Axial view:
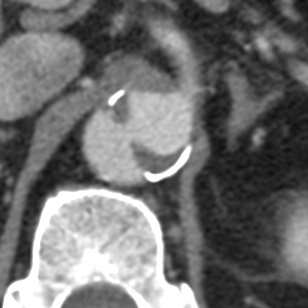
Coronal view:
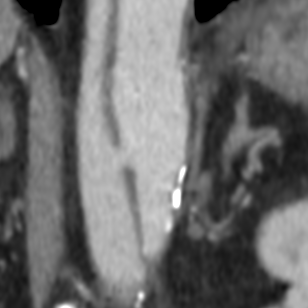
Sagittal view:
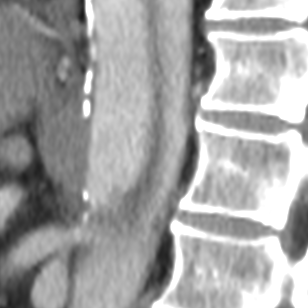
CT angiography close-ups of the aorta: axial, coronal and sagittal.
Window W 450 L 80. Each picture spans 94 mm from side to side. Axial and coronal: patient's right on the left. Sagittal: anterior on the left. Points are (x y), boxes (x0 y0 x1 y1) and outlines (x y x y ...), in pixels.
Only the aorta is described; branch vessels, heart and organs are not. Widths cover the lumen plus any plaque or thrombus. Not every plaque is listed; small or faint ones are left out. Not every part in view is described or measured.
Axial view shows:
Abdominal aorta: (86 86 192 184)
- finding: dissected, with a true and a false lumen
- size: diameter about 31 mm
- true lumen: (109 147), along the right posterior wall, near 170 HU
- false lumen: outline (130 91 152 93 192 124 182 147 163 155 136 143 123 124 129 116), along the left anterior wall, near 190 HU
- non-calcified wall material: outline (121 95 126 96 128 116 123 123 117 123 110 109), on the right anterior side; outline (135 145 162 156 176 154 177 159 171 160 163 171 145 171 134 157), on the left posterior side
- wall calcification: (112 100), on the right anterior side; (152 177), along the left posterior wall
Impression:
Dissection of the abdominal aorta. Calcified plaque.